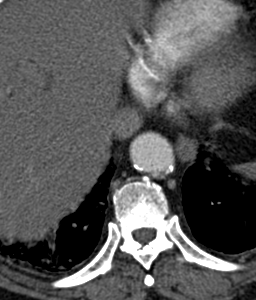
Transverse CT angiogram image through the chest.
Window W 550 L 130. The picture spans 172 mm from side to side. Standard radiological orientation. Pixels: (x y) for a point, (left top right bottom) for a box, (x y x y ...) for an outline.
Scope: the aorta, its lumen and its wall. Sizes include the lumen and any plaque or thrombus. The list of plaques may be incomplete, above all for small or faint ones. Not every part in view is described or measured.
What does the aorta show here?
Descending aorta (131 133 173 176): no aneurysm, dissection or stenosis, about 30 mm across. Calcified plaque: (136 166), on the right posterior side; (171 167), along the left posterior wall.